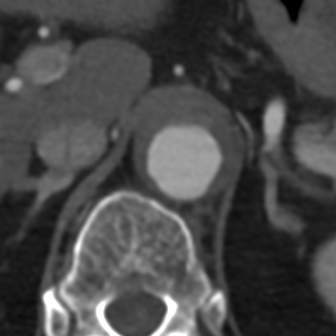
Transverse CT angiography image through the aorta.
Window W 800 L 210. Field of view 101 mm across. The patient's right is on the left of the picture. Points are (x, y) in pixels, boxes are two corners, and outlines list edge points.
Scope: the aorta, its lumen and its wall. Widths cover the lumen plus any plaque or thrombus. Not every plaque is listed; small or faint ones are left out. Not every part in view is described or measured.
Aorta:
Aorta outline (171, 94) (207, 100) (232, 129) (237, 141) (237, 157) (230, 177) (221, 186) (194, 197) (158, 193) (135, 172) (135, 130) (142, 116) (158, 100): non-enhancing thickening of the wall, diameter about 31 mm. Patent lumen: outline (167, 127) (198, 127) (217, 146) (217, 170) (194, 197) (169, 195) (149, 172) (149, 150) (155, 137), on the posterior side, 50% of the cross-section. Wall thickening: (181, 111), along the anterior wall, near 70 HU.
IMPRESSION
Non-enhancing wall thickening of the aorta.